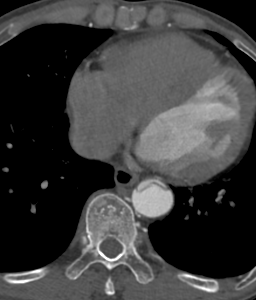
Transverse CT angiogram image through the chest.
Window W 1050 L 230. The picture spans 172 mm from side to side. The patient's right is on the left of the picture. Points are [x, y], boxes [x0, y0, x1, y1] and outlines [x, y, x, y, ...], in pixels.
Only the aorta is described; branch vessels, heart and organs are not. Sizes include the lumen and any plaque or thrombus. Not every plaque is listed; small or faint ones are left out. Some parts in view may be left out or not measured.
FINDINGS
Descending aorta outline [146, 180, 158, 180, 171, 193, 172, 203, 164, 213, 156, 216, 147, 216, 135, 209, 132, 202, 133, 191]: dissected, with a true and a false lumen, measuring 27 by 25 mm. True lumen: outline [146, 180, 151, 180, 152, 183, 144, 188, 138, 189, 138, 186], on the right anterior side, near 400 HU. False lumen: [152, 201], near 470 HU.
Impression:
Dissection of the descending aorta.